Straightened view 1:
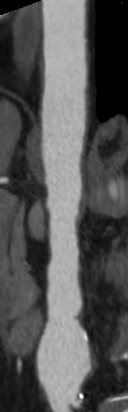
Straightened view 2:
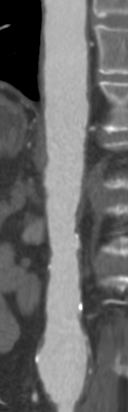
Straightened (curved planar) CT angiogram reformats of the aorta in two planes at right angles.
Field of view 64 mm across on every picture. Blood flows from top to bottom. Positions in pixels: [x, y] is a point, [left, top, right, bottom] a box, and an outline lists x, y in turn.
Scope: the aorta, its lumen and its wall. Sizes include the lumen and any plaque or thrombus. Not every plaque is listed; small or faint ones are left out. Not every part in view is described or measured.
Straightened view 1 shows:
Aorta from the descending thoracic part to the abdominal part outline [42, 0, 88, 2, 84, 37, 90, 55, 86, 76, 86, 121, 89, 125, 82, 149, 86, 171, 81, 181, 84, 209, 76, 237, 80, 250, 77, 271, 82, 295, 78, 299, 58, 302, 47, 302, 47, 267, 51, 249, 50, 213, 46, 205, 48, 190, 40, 145]: not aneurysmal, dissected or narrowed, greatest width here about 24 mm. Non-calcified plaque or thrombus: [83, 170].
Abdominal aorta outline [79, 299, 81, 299, 80, 313, 82, 315, 79, 324, 89, 338, 87, 341, 91, 354, 89, 357, 93, 360, 94, 366, 83, 386, 81, 397, 48, 410, 49, 402, 36, 375, 37, 363, 35, 362, 38, 345, 48, 320, 48, 303]: aneurysmal dilatation, greatest width here about 27 mm. Calcified plaque: [81, 396]; [85, 337].
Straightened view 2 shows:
Aorta from the descending thoracic part to the abdominal part outline [42, 0, 88, 3, 85, 37, 91, 42, 87, 48, 91, 96, 87, 99, 83, 202, 76, 225, 82, 285, 80, 299, 75, 300, 46, 301, 51, 257, 43, 185, 47, 158, 46, 143, 36, 143, 43, 131]: not aneurysmal, dissected or narrowed, up to about 24 mm wide on this picture. Non-calcified plaque or thrombus: [41, 137]; [42, 126].
Abdominal aorta outline [76, 300, 81, 302, 80, 327, 92, 356, 90, 358, 93, 366, 90, 367, 90, 374, 93, 376, 89, 381, 89, 388, 80, 394, 74, 410, 70, 404, 56, 402, 53, 405, 48, 402, 34, 356, 37, 341, 44, 339, 47, 322, 45, 319, 47, 317, 46, 302]: aneurysmal dilatation, up to about 27 mm wide on this picture. Non-calcified plaque or thrombus: [87, 385]; [89, 362]. Calcified plaque: [37, 359]; [80, 307].
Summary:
Aneurysm of the abdominal aorta. Calcified plaque and non-calcified plaque or thrombus.